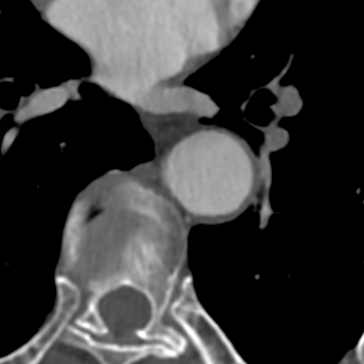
CT angiography of the chest, axial slice.
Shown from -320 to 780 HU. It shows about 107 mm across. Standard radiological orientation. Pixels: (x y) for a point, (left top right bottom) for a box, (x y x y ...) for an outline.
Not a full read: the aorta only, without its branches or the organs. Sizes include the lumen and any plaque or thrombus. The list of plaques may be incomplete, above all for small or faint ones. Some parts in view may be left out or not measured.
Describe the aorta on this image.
Descending aorta: outline (207 134 222 134 234 141 251 169 248 192 234 209 225 213 191 211 174 194 167 178 172 153 182 143 193 143)
- finding: no aneurysm, dissection or stenosis
- size: diameter about 24 mm
- contrast-filled lumen: near 380 HU